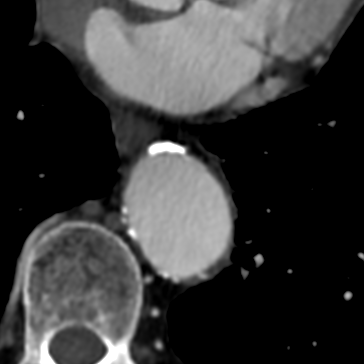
CT angiography of the chest, axial slice.
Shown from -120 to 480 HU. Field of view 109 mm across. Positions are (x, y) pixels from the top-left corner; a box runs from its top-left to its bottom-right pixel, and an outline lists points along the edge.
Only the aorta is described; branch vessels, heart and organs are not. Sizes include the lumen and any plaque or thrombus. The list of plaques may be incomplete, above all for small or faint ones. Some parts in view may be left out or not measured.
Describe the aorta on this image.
Descending aorta: outline (159, 140) (181, 145) (206, 167) (229, 199) (231, 241) (226, 253) (203, 278) (172, 280) (161, 276) (120, 222) (122, 195) (131, 170) (142, 157) (142, 150)
- finding: mild dilatation
- size: short axis about 31 mm (oblique cut)
- calcified plaque: (132, 232), along the right wall; (171, 147), along the anterior wall